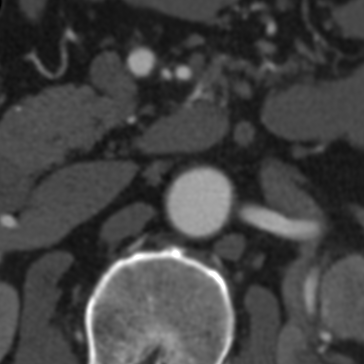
Axial CT angiogram image of the abdomen.
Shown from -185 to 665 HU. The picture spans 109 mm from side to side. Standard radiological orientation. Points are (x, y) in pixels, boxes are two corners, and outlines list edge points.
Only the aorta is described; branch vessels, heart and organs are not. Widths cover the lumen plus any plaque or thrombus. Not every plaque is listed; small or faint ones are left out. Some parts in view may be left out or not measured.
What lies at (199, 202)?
Lumen of the abdominal aorta.
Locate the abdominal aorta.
(169, 168)-(229, 234).
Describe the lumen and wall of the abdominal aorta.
Lumen: near 350 HU.
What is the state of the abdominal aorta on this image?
No aneurysm, dissection or stenosis.
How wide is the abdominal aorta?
Measuring 21 by 18 mm.